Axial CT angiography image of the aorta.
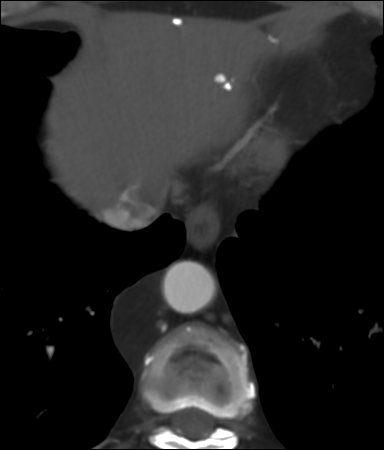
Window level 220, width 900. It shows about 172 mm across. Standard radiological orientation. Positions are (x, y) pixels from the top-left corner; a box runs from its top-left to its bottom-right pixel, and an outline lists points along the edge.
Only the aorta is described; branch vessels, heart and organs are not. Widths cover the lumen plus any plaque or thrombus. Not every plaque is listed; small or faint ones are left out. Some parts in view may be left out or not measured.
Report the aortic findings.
Aorta (165, 263)-(212, 311): no aneurysm, dissection or stenosis, 22 x 21 mm.